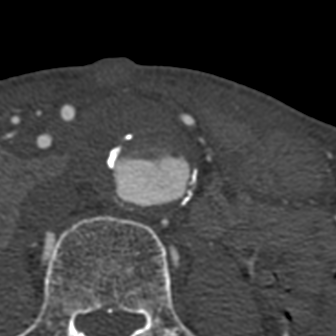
Axial CT angiography image of the abdomen.
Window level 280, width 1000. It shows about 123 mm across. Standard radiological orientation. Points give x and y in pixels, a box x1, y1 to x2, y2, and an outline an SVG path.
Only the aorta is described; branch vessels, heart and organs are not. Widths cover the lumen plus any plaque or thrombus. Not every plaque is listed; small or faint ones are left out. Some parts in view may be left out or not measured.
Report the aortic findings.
Abdominal aorta x1=85 y1=100 x2=197 y2=215: aneurysmal, 45 x 38 mm. Contrast-filled lumen: outline M165 156L181 158L188 165L187 188L181 196L150 205L135 204L121 198L116 192L113 171L119 158L156 161Z, on the left posterior side. Non-calcified wall material: (x=155, y=210), on the posterior side; (x=160, y=133), on the anterior side. Wall calcification: (x=112, y=157), on the right side; (x=128, y=137), on the right anterior side; (x=186, y=199), on the left posterior side.